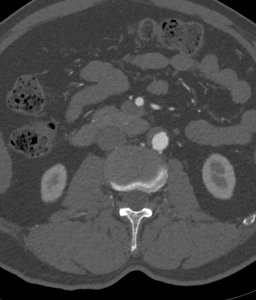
CT angiography of the abdomen, axial slice.
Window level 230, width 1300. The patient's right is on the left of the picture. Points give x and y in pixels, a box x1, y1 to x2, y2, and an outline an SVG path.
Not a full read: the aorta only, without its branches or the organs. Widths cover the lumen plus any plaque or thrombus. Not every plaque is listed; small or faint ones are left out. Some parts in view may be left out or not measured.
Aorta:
Abdominal aorta x1=147 y1=129 x2=167 y2=150: dissected, with a true and a false lumen. True lumen: outline M159 133L165 134L167 137V144L161 150L153 148L152 144L153 137Z, on the left posterior side, about 520 HU. False lumen: (x=151, y=135), along the right anterior wall, near 60 HU.
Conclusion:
Dissection of the abdominal aorta.